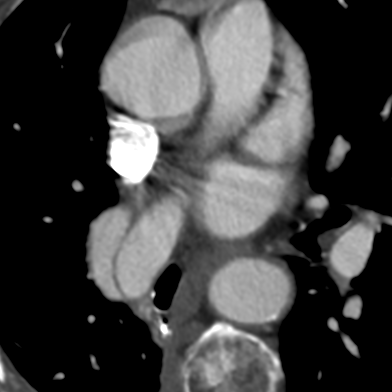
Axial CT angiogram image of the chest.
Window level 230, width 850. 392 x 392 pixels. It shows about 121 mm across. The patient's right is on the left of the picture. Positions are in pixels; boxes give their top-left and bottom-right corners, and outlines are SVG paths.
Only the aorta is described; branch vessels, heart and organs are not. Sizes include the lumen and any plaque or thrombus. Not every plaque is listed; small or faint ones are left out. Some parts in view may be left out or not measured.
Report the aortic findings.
Proximal ascending aorta: outline M142 34H181L199 56V97L190 111L176 120L142 122L130 117L117 108L113 95L104 86L107 64L133 36Z
- finding: not aneurysmal, dissected or narrowed
- size: measuring 30 by 28 mm
Descending thoracic aorta: outline M232 262H264L283 275L286 294L275 321H239L217 308L211 297L213 279Z
- finding: single lumen, without aneurysm or stenosis
- size: short axis about 18 mm (oblique cut)